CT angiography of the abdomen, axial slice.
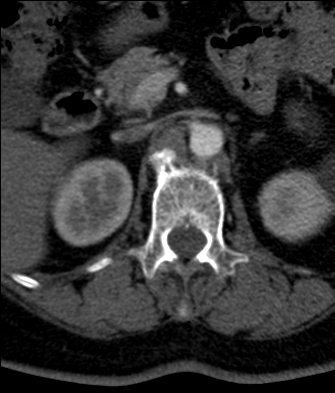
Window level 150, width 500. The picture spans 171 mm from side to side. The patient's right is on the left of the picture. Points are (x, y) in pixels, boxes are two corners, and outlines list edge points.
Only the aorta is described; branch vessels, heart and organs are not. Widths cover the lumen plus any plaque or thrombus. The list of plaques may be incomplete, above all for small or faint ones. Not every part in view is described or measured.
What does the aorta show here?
Abdominal aorta (191, 126)-(222, 156): not aneurysmal, dissected or narrowed, about 16 mm across.